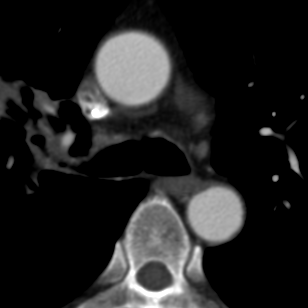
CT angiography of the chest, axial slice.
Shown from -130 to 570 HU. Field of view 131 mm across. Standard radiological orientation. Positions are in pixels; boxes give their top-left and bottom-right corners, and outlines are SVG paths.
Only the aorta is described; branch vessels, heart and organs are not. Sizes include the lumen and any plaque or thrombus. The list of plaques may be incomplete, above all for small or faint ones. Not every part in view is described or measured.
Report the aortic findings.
Ascending aorta x1=96 y1=33 x2=169 y2=105: not aneurysmal, dissected or narrowed, 32 x 31 mm.
Descending thoracic aorta x1=188 y1=183 x2=242 y2=240: no aneurysm, dissection or stenosis, 25 x 23 mm. Non-calcified plaque or thrombus: (x=203, y=187), on the anterior side, near 70 HU.